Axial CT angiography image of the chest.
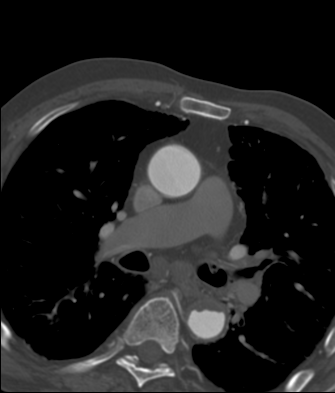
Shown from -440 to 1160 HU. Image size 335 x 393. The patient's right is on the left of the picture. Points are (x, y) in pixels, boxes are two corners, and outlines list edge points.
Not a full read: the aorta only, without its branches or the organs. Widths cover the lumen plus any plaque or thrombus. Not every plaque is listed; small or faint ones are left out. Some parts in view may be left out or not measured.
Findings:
Proximal ascending aorta (148, 145)-(199, 195): single lumen, without aneurysm or stenosis.
Descending aorta (187, 296)-(227, 337): non-enhancing thickening of the wall. Patent lumen: outline (193, 310) (197, 312) (208, 310) (223, 313) (222, 329) (215, 336) (198, 336) (188, 323), along the posterior wall, 60% of the cross-section, about 640 HU. Wall thickening: outline (206, 296) (213, 297) (223, 304) (226, 310) (226, 318) (223, 312) (208, 309) (202, 311) (193, 309) (189, 312) (191, 304) (195, 300), along the anterior wall.
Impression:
Non-enhancing wall thickening of the descending aorta.